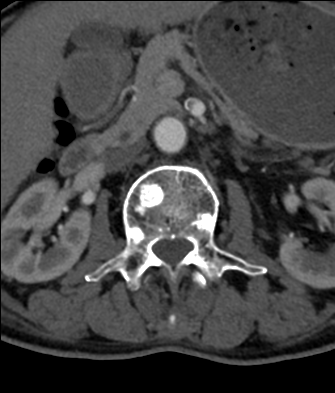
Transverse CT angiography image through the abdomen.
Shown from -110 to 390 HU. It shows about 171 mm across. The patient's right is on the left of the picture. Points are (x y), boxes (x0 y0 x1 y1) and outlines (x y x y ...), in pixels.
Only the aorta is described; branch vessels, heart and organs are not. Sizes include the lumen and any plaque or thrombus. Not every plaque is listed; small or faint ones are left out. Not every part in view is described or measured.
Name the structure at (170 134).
Contrast-filled lumen of the abdominal aorta.
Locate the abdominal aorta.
(155 118 185 151).
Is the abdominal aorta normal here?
No aneurysm, dissection or stenosis.
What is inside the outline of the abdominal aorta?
Contrast-filled lumen: near 220 HU.
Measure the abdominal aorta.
Diameter about 17 mm.